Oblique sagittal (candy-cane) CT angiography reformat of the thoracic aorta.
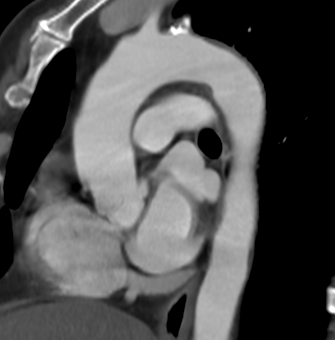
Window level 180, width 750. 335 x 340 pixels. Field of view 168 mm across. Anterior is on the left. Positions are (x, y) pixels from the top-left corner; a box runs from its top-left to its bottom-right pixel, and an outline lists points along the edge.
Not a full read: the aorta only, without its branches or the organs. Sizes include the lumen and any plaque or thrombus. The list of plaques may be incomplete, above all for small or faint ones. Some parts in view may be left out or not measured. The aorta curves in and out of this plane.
Findings:
Aorta from the ascending part to the descending thoracic part outline (184, 18) (193, 38) (248, 68) (261, 95) (245, 166) (252, 226) (226, 339) (196, 339) (199, 294) (229, 186) (240, 169) (229, 116) (213, 87) (174, 77) (148, 92) (128, 128) (133, 162) (127, 167) (90, 182) (78, 172) (74, 155) (75, 124) (89, 88) (121, 41) (151, 26) (169, 33): single lumen, without aneurysm or stenosis, greatest width here about 28 mm. Wall calcification: (174, 31).
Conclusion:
No aneurysm, dissection or stenosis here. Atherosclerosis, with calcified plaque.